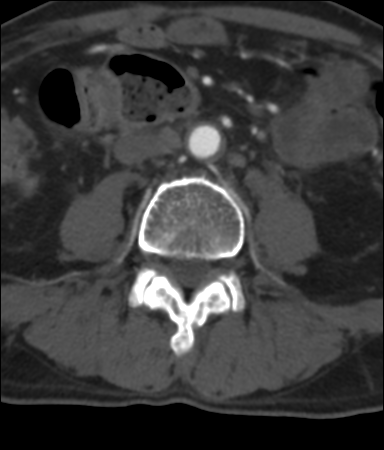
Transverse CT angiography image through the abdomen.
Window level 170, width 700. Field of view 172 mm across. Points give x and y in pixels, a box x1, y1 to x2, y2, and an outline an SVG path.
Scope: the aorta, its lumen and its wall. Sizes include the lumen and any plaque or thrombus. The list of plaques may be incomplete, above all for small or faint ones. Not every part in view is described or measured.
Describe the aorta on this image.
Abdominal aorta x1=186 y1=120 x2=225 y2=161: no aneurysm, dissection or stenosis, 18 x 17 mm. Patent lumen: outline M203 126L212 128V132L219 138L216 149L205 156L193 153L189 146L195 129L201 130Z, about 380 HU. Non-calcified plaque or thrombus: outline M203 120L214 122L222 130L225 139L224 150L210 161H204V158L218 148L221 139L217 129L207 125L197 126V123Z, on the left side, near 70 HU.